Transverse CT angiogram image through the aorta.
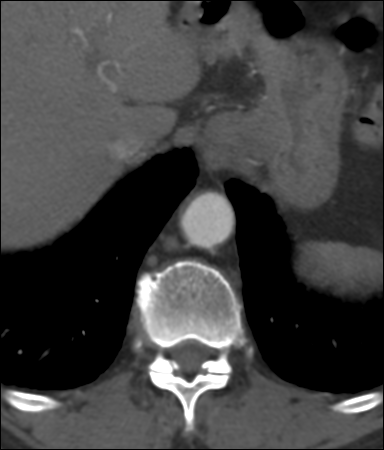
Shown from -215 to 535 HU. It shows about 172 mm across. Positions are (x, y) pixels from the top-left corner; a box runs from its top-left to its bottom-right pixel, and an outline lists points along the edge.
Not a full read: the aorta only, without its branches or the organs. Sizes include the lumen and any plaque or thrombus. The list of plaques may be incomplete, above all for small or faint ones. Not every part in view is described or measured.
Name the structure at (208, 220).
Patent lumen of the aorta.
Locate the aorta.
Outline (197, 192) (212, 192) (230, 207) (230, 230) (224, 239) (211, 246) (192, 243) (180, 227) (180, 209) (183, 203).
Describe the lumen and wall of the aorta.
Patent lumen: about 280 HU. Non-calcified wall material: (187, 203), along the right anterior wall.
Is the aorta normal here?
Single lumen, without aneurysm or stenosis.
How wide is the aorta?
Diameter about 24 mm.